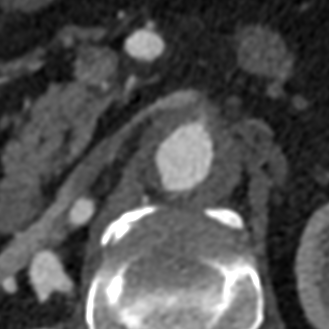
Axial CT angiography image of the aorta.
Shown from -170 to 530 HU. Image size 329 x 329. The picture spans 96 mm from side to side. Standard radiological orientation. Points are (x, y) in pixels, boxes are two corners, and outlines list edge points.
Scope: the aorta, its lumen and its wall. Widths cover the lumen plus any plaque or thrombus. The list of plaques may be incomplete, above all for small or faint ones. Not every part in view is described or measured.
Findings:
Aorta outline (173, 109) (211, 113) (230, 130) (237, 146) (237, 169) (218, 195) (206, 200) (181, 200) (148, 176) (143, 164) (143, 139) (148, 127) (162, 113): non-enhancing thickening of the wall that narrows the lumen, diameter about 28 mm. Contrast-filled lumen: (184, 158), taking 40% of the vessel's area, near 320 HU. Wall thickening: (223, 162), around most of the circumference.
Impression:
Non-enhancing wall thickening of the aorta.